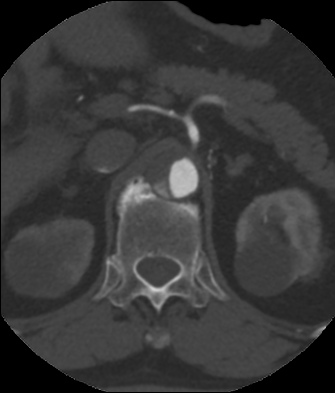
CT angiography of the aorta, axial slice.
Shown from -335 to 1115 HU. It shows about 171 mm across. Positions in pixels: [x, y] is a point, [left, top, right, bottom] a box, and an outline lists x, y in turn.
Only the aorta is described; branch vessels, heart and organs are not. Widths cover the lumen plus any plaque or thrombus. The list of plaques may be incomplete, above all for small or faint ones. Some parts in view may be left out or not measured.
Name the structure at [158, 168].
False lumen of the aorta.
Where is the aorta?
Outline [165, 147, 185, 148, 197, 159, 201, 167, 199, 187, 185, 201, 167, 201, 159, 198, 149, 190, 148, 183, 145, 181, 147, 162, 157, 151].
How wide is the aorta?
Measuring 30 by 28 mm.
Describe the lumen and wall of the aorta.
True lumen: outline [182, 157, 189, 159, 195, 166, 198, 182, 192, 192, 177, 198, 170, 193, 169, 172, 173, 162], on the left side, near 710 HU. False lumen: [158, 168], on the right anterior side, near 50 HU.
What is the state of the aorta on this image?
Dissection, with two lumens.